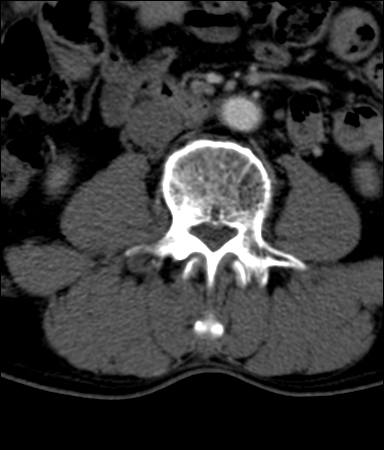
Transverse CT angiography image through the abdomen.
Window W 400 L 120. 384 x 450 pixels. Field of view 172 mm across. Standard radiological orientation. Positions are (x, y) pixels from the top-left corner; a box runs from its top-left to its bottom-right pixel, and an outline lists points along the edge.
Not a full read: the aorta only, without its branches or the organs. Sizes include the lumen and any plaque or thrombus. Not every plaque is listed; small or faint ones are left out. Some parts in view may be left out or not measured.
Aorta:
Abdominal aorta outline (235, 98) (244, 98) (258, 109) (258, 119) (248, 129) (237, 128) (224, 118) (224, 103): single lumen, without aneurysm or stenosis, measuring 16 by 14 mm.
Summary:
No aneurysm, dissection or stenosis here.